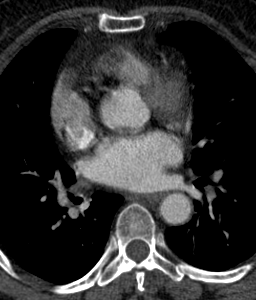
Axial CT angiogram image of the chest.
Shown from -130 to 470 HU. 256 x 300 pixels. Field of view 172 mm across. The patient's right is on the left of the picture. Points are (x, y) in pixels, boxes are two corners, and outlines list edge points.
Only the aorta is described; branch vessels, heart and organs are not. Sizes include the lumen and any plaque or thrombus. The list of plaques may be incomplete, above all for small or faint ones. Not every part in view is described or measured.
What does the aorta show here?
Proximal ascending aorta: (102, 87)-(148, 129)
- finding: no aneurysm, dissection or stenosis
- size: diameter about 30 mm
Descending thoracic aorta: (161, 194)-(189, 222)
- finding: single lumen, without aneurysm or stenosis
- size: about 20 mm across